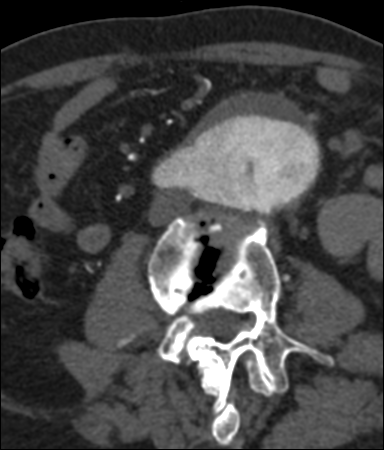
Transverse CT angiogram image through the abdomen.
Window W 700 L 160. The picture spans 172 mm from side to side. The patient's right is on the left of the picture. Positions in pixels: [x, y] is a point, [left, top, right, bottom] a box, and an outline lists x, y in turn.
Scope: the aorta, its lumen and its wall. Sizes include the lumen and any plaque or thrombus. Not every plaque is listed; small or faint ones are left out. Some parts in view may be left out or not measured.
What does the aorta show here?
Abdominal aorta: outline [243, 93, 275, 96, 290, 104, 305, 119, 317, 147, 315, 175, 306, 188, 292, 201, 268, 213, 242, 215, 231, 212, 213, 201, 194, 197, 183, 186, 158, 185, 155, 182, 156, 170, 188, 145, 189, 137, 200, 126, 203, 118, 217, 104]
- finding: aneurysmal
- size: 68 x 52 mm
- contrast-filled lumen: outline [250, 116, 291, 123, 314, 140, 315, 175, 296, 197, 273, 206, 269, 212, 260, 212, 206, 200, 187, 186, 160, 186, 155, 182, 156, 170, 180, 150, 194, 147, 204, 132, 227, 120]
- non-calcified wall material: [258, 105], along the anterior wall, near 40 HU